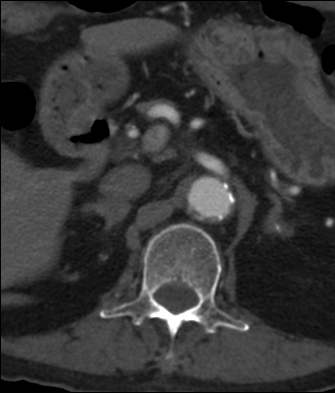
CT angiogram of the aorta, axial slice.
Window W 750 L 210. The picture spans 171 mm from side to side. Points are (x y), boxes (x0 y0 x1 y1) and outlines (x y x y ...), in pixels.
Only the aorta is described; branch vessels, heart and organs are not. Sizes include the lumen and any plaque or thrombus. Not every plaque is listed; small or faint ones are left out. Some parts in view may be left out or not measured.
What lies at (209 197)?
Patent lumen of the aorta.
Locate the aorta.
(187 178 232 224).
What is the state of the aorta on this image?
No aneurysm, dissection or stenosis.
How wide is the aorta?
Diameter about 24 mm.
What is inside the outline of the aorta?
Patent lumen: outline (203 178 214 178 222 184 223 189 226 189 229 205 227 211 222 215 204 215 189 201 194 183), near 290 HU. Non-calcified plaque or thrombus: outline (188 203 202 215 214 216 216 223 199 222 191 214), along the right posterior wall, near 100 HU. Wall calcification: (231 199), on the left side.